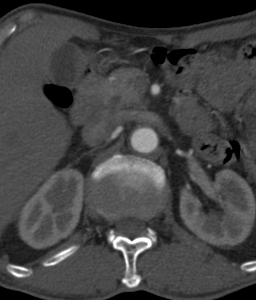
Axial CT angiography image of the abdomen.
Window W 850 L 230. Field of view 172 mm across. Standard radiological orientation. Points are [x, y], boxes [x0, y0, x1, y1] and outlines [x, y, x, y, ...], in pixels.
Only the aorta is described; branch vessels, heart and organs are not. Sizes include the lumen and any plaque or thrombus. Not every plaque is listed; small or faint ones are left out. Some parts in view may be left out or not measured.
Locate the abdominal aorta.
Outline [140, 125, 151, 127, 158, 137, 156, 148, 146, 155, 135, 153, 128, 143, 130, 132].
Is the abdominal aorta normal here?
Single lumen, without aneurysm or stenosis.
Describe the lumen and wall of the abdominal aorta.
Patent lumen: outline [142, 128, 151, 129, 157, 139, 155, 147, 147, 152, 135, 149, 131, 142, 131, 138, 135, 131], near 350 HU.
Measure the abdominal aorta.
21 x 21 mm.